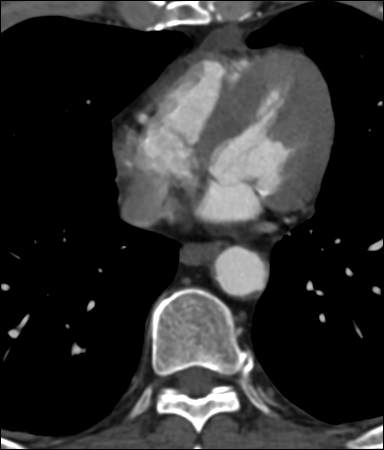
Axial CT angiography image of the chest.
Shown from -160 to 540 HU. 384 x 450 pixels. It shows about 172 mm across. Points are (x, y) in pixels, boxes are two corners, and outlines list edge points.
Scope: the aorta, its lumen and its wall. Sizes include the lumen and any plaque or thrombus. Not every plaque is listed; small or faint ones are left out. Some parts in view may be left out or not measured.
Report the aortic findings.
Descending aorta outline (233, 246) (254, 252) (260, 258) (266, 270) (264, 286) (260, 290) (247, 294) (231, 294) (222, 288) (216, 278) (216, 260) (223, 251): not aneurysmal, dissected or narrowed, diameter about 22 mm. Patent lumen: near 340 HU.